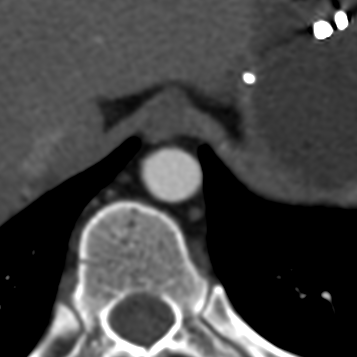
CT angiogram of the chest, axial slice.
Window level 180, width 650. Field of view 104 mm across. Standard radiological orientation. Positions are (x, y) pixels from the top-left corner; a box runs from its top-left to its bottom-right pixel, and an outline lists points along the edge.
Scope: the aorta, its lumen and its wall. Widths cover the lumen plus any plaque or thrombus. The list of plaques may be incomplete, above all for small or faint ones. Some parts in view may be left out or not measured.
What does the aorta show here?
[{"segment": "descending thoracic aorta", "location": "(144, 149)-(198, 199)", "finding": "normal", "size": "diameter about 16 mm", "patent lumen": "near 310 HU"}]